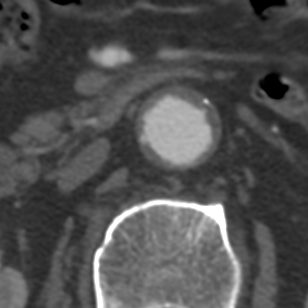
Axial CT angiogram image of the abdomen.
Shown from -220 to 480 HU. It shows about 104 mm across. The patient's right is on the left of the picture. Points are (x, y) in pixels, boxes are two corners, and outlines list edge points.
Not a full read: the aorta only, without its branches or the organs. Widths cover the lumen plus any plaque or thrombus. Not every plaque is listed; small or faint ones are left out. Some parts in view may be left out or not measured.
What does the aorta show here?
Abdominal aorta: (139, 89)-(218, 167)
- finding: mild dilatation
- size: measuring 28 by 26 mm
- lumen: outline (167, 95) (203, 111) (204, 122) (210, 127) (212, 139) (208, 147) (190, 163) (173, 163) (158, 153) (149, 141) (141, 139) (145, 133) (145, 113)
- non-calcified wall material: (152, 154), on the right posterior side; (192, 98), along the left anterior wall